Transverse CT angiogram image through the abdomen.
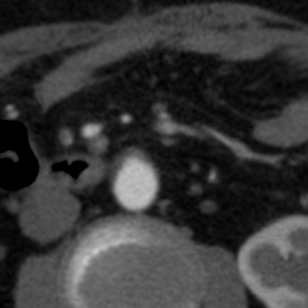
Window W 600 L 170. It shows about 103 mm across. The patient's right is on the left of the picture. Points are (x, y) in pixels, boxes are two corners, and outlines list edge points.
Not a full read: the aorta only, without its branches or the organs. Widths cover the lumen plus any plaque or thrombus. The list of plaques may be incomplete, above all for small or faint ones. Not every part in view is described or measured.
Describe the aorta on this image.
Abdominal aorta: outline (126, 157) (149, 161) (159, 175) (159, 190) (143, 208) (126, 208) (108, 188) (112, 167)
- finding: single lumen, without aneurysm or stenosis
- size: diameter about 18 mm
- lumen: outline (130, 157) (145, 161) (155, 173) (155, 194) (143, 208) (126, 208) (114, 192) (118, 171), about 300 HU